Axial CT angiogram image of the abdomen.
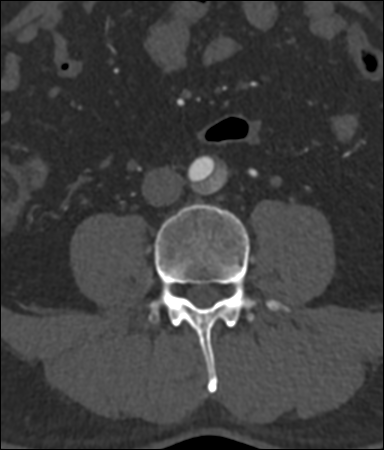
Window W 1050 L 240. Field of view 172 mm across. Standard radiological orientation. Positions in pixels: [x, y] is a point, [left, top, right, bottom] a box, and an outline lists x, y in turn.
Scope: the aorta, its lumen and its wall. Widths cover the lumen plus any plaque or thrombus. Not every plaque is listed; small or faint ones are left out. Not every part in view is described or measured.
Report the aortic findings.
Abdominal aorta outline [198, 158, 209, 158, 222, 172, 222, 182, 217, 189, 207, 191, 191, 185, 189, 168]: dissected, with a true and a false lumen, 16 x 14 mm. True lumen: [198, 168], on the right anterior side, about 440 HU. False lumen: [215, 184], along the left posterior wall, about 200 HU.